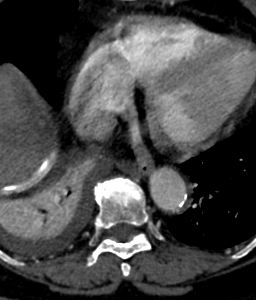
Axial CT angiogram image of the chest.
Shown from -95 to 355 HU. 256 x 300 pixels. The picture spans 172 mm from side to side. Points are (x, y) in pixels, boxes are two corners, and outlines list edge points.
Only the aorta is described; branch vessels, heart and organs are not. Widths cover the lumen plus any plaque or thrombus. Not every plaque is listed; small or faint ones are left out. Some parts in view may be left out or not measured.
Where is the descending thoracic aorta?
(150, 169)-(186, 210).
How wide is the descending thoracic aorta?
Short axis about 22 mm (oblique cut).
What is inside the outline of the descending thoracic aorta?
Contrast-filled lumen: near 160 HU. Calcified plaque: (181, 204), on the left posterior side.
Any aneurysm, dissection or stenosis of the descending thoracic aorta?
Not aneurysmal, dissected or narrowed.